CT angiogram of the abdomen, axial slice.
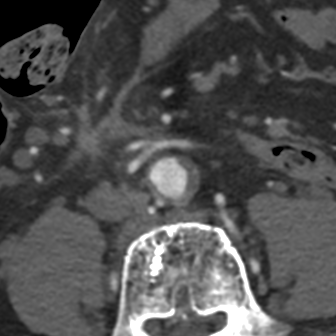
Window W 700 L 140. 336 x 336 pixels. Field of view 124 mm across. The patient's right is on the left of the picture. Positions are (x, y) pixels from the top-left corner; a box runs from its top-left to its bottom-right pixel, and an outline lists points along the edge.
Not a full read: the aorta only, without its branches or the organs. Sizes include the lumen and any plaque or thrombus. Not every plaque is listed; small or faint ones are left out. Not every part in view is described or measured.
Aorta:
Abdominal aorta outline (165, 154) (186, 157) (197, 174) (195, 191) (185, 202) (177, 205) (157, 202) (145, 185) (147, 168) (157, 157): wall thickened by plaque or thrombus, with at most mild narrowing of the lumen, 20 x 19 mm. Contrast-filled lumen: outline (172, 158) (186, 172) (184, 191) (177, 198) (165, 196) (149, 178) (151, 168) (158, 161), taking 50% of the vessel's area, near 300 HU. Non-calcified wall material: (192, 181), along the left posterior wall, about 60 HU.
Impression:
Wall thickening (plaque or thrombus) of the abdominal aorta.